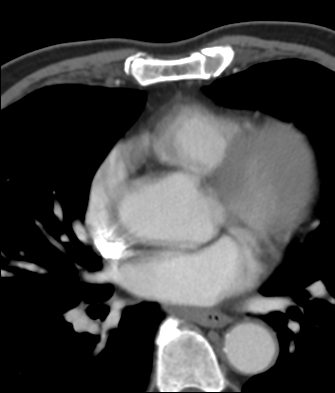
Transverse CT angiogram image through the chest.
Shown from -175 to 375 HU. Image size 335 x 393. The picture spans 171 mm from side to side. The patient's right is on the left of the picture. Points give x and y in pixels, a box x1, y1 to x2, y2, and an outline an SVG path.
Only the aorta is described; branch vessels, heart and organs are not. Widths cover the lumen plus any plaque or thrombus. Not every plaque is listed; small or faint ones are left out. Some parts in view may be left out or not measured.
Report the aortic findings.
Descending aorta outline M238 320L264 321L274 330L278 337V347L274 361L267 370H258L251 376H241L229 366L223 353V346L231 326Z: single lumen, without aneurysm or stenosis, 30 x 28 mm. Lumen: (x=249, y=348). Non-calcified plaque or thrombus: (x=245, y=374), on the right posterior side; outline M238 320L264 321L278 337L277 349L274 348L272 339L266 330L258 325L240 324L232 328L231 326Z, on the left anterior side.